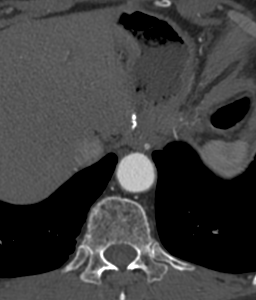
CT angiogram of the aorta, axial slice.
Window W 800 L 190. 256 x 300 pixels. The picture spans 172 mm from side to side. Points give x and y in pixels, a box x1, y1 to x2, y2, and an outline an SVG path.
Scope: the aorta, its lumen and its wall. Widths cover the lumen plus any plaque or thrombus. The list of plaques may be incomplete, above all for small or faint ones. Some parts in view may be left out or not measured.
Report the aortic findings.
Aorta: outline M131 154H142L152 166V182L142 190L126 189L118 178V168L121 161Z
- finding: single lumen, without aneurysm or stenosis
- size: 26 x 24 mm
- lumen: about 390 HU